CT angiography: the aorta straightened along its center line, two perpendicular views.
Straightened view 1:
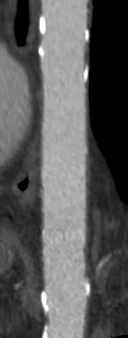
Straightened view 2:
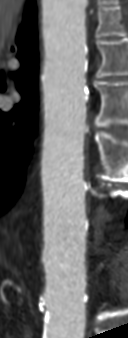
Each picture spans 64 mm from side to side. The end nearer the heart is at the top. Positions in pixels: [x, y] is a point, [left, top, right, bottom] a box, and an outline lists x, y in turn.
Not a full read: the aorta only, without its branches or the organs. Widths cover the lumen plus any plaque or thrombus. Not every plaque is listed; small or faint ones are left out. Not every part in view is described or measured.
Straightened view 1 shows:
Aorta from the descending thoracic part to the abdominal part [38, 0, 91, 337]: single lumen, without aneurysm or stenosis, greatest width here about 24 mm. Wall calcification: [42, 22]; [44, 299]; [85, 74]; [87, 287].
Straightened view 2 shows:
Aorta from the descending thoracic part to the abdominal part [37, 0, 91, 337]: single lumen, without aneurysm or stenosis, up to about 23 mm wide on this picture. Wall calcification: [46, 318]; [85, 187]; [86, 90].
Summary:
No aneurysm, dissection or stenosis here. Aortic wall calcification.